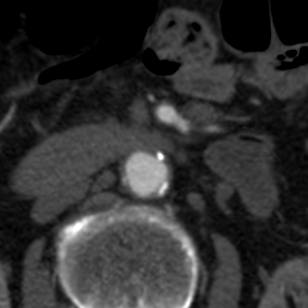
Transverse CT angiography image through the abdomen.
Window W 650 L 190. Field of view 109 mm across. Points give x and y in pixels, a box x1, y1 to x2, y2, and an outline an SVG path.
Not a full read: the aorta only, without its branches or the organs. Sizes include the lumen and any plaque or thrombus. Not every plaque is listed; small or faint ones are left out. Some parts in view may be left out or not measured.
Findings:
Abdominal aorta x1=122 y1=146 x2=170 y2=194: single lumen, without aneurysm or stenosis, diameter about 18 mm. Lumen: (x=145, y=173). Non-calcified wall material: (x=148, y=149), on the anterior side. Calcified plaque: (x=160, y=156), along the left anterior wall; (x=164, y=186), on the left posterior side.
Conclusion:
No aneurysm, dissection or stenosis here. Atherosclerosis, with calcified and non-calcified wall material.